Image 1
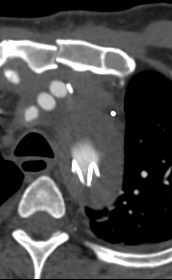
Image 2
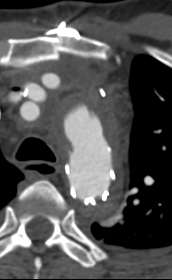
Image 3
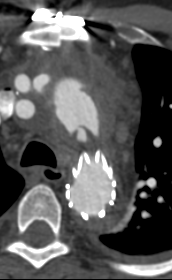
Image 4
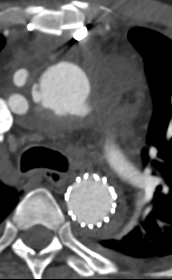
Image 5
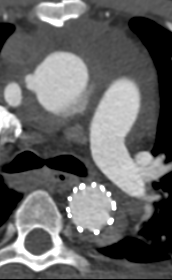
Axial CT angiography series of the aorta from top to bottom.
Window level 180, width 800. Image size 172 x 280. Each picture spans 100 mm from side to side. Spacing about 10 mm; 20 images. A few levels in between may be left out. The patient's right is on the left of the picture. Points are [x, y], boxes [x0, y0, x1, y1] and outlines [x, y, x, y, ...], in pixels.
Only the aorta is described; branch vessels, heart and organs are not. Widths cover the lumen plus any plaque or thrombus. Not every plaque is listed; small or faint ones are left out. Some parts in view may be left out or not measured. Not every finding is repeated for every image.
Image 1. Aortic arch [56, 105, 123, 206]: dissection, short axis about 40 mm (oblique cut). True lumen: [84, 156]. Non-calcified wall material: [89, 125], around most of the circumference. A stent is in place; its struts show as bright spots around the lumen.
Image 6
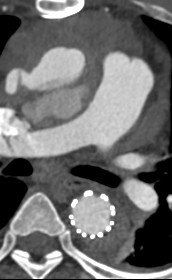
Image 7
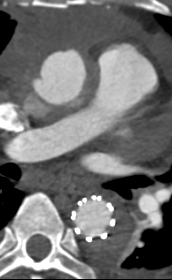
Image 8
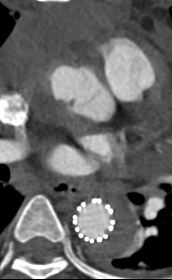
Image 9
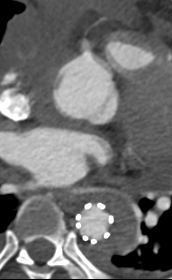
Image 9. Proximal ascending aorta [54, 53, 117, 123]: slightly wide (borderline), with no dissection or stenosis, about 39 mm across. Descending thoracic aorta [79, 196, 135, 249]: dissection, about 32 mm across. True lumen: [96, 221], on the right side. Non-calcified wall material: [124, 226], along the left wall. Bright stent struts ring the lumen.
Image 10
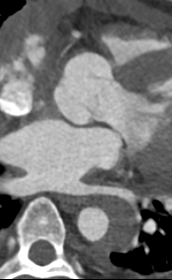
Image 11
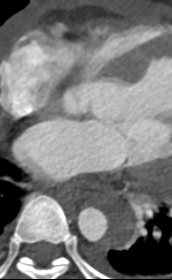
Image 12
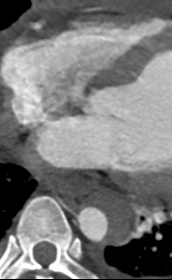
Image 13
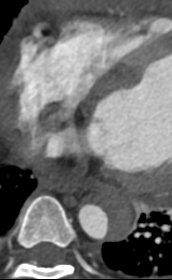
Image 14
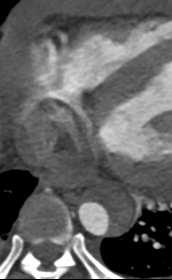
Image 12. Descending thoracic aorta [78, 192, 133, 243]: dissection, 33 x 30 mm. True lumen: [93, 223], on the right side. Non-calcified wall material: [119, 215], on the left side.
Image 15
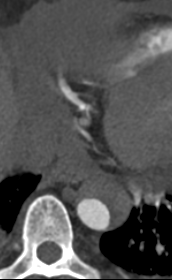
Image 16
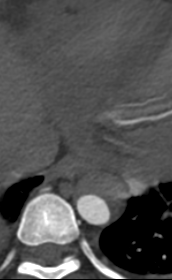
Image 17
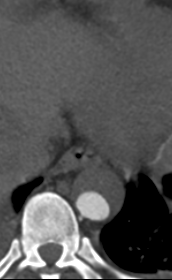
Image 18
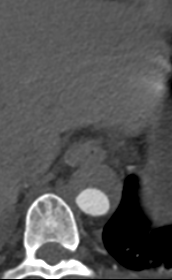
Image 18. Descending thoracic aorta [72, 166, 121, 214]: dissected segment, about 29 mm across. True lumen: [93, 201], along the posterior wall. Non-calcified wall material: [100, 178], along the anterior wall.
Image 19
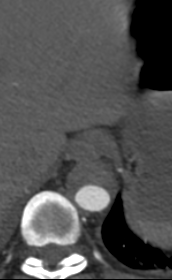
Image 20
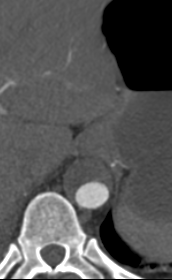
Image 20. Aorta [65, 160, 111, 208]: dissection, about 28 mm across. True lumen: [92, 195], on the posterior side. Non-calcified wall material: [85, 172], on the anterior side.
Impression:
Dissection of the aortic arch and descending thoracic aorta, seen from images 1 to 20, widest on image 1 (short axis about 40 mm). Borderline calibre of the ascending aorta, seen from images 5 to 9.